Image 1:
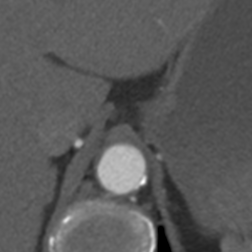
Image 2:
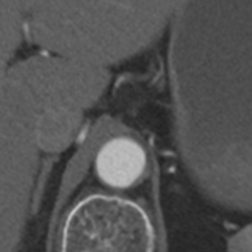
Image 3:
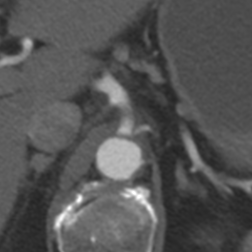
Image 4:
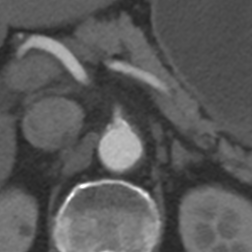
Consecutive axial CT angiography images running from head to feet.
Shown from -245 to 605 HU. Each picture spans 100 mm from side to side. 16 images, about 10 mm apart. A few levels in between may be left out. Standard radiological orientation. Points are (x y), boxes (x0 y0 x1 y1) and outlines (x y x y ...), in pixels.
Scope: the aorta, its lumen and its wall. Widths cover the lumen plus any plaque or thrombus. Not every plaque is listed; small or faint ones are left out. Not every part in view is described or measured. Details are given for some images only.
Image 1. Aorta outline (115 146 133 148 144 162 139 183 126 191 107 187 99 175 99 165 104 155): no aneurysm, dissection or stenosis, measuring 19 by 18 mm.
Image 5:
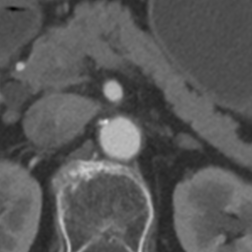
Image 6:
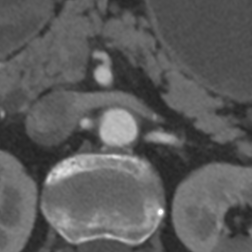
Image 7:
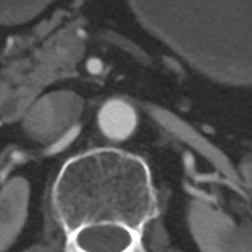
Image 5. Abdominal aorta outline (116 119 125 119 137 130 137 150 128 157 112 155 102 145 101 124): single lumen, without aneurysm or stenosis, 17 x 14 mm.
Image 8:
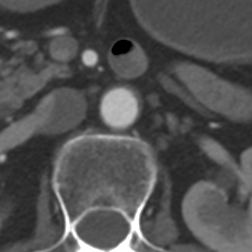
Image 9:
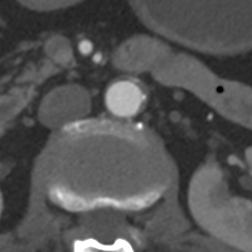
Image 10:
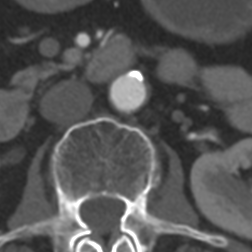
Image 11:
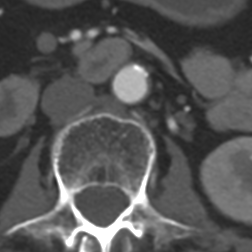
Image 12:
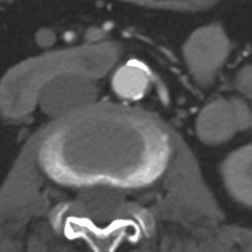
Image 8. Abdominal aorta outline (122 85 133 85 139 91 140 106 125 125 113 125 102 113 102 103 111 91): no aneurysm, dissection or stenosis, short axis about 14 mm (oblique cut). Non-calcified wall material: (134 92), on the left anterior side.
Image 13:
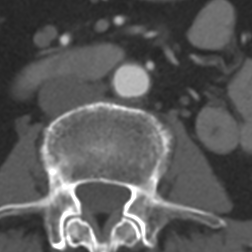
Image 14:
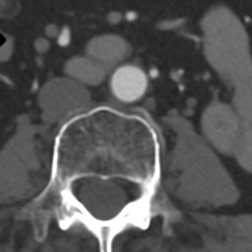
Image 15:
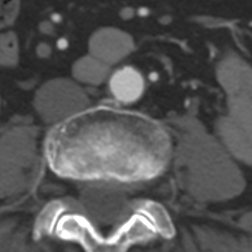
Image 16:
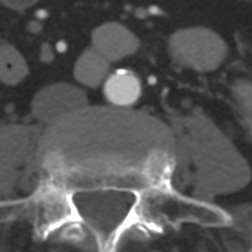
Image 15. Abdominal aorta outline (124 67 132 67 142 81 140 93 131 100 120 100 111 88 111 79): not aneurysmal, dissected or narrowed, 13 x 12 mm.
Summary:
No aneurysm, dissection or stenosis on these images. Atherosclerosis, with calcified and non-calcified wall material.